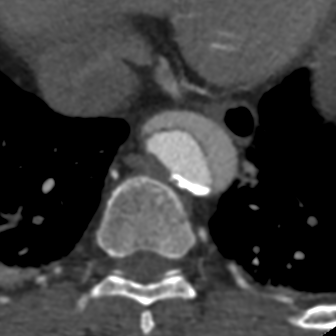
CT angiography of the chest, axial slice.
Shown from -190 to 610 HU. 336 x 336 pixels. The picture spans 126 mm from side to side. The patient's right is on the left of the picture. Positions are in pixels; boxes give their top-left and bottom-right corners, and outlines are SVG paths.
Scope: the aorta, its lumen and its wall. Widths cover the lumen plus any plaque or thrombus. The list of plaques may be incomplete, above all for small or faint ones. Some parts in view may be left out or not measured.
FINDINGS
Descending aorta outline M165 113H193L210 121L226 135L233 148V174L220 187L207 193H195L176 186L170 180L168 169L146 147V125L154 117Z: dissection, short axis about 26 mm (oblique cut). True lumen: outline M170 129L188 131L197 140L202 153L210 156L211 166L206 167L212 181L210 188L179 173L171 174L159 158L148 150L146 141L156 131Z, on the right side, about 380 HU. False lumen: (x=220, y=149), along the left anterior wall, about 220 HU. Calcified plaque: (x=194, y=188), on the posterior side.
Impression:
Dissection of the descending aorta. Calcified plaque.